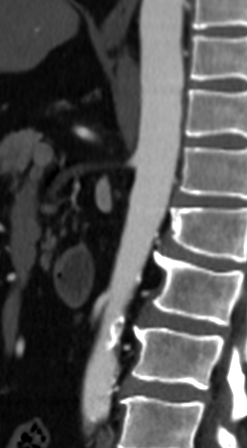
CT angiogram of the abdomen, sagittal view.
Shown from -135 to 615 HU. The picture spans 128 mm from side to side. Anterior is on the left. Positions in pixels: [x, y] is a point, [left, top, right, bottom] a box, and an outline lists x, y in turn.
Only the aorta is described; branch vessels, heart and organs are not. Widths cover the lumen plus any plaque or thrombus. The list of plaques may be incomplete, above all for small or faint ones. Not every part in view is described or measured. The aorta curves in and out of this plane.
Aorta:
Aorta from the descending thoracic part to the abdominal part outline [143, 0, 183, 0, 178, 151, 157, 234, 143, 261, 141, 278, 130, 290, 133, 296, 122, 308, 125, 320, 119, 348, 112, 350, 119, 368, 116, 390, 107, 414, 87, 421, 83, 411, 87, 368, 100, 337, 136, 180, 133, 157, 142, 116]: no aneurysm, dissection or stenosis, greatest width here about 21 mm. Calcified plaque: [112, 343]; [121, 319]; [138, 278].
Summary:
No aneurysm, dissection or stenosis here. Atherosclerosis, with aortic wall calcification.